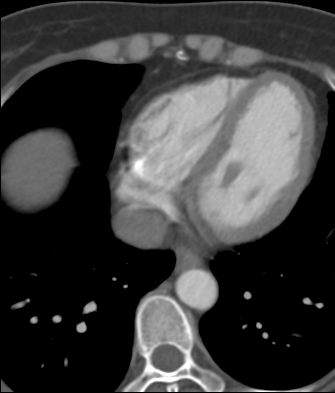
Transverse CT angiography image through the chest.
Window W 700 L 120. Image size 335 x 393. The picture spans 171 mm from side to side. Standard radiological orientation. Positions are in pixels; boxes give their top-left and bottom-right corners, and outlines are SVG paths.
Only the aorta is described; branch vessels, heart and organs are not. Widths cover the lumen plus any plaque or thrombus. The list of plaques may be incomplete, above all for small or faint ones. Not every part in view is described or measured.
Aorta:
Descending thoracic aorta x1=177 y1=270 x2=215 y2=308: normal, about 20 mm across.
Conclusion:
Normal aorta here.